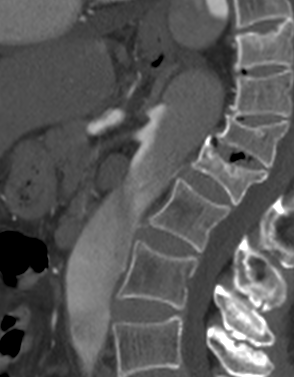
CT angiogram of the abdomen, sagittal view.
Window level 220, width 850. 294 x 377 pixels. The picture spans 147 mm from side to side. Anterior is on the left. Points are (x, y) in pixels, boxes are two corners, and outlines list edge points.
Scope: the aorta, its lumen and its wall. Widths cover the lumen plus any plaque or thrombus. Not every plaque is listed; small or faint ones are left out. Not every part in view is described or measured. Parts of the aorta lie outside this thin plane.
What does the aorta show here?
Descending thoracic aorta: (167, 0)-(228, 47)
- finding: dissected segment
- size: cut off-center by this plane
- true lumen: outline (205, 0) (226, 0) (228, 3) (226, 18) (222, 19) (210, 14)
- non-calcified plaque or thrombus: (192, 23)
Abdominal aorta: outline (189, 70) (206, 70) (204, 74) (212, 75) (219, 86) (213, 122) (181, 159) (148, 163) (171, 165) (170, 177) (138, 218) (125, 269) (109, 295) (110, 316) (103, 342) (74, 344) (66, 294) (71, 253) (96, 211) (125, 181) (147, 122) (147, 108) (158, 105) (169, 85)
- finding: dissection
- size: up to about 27 mm wide on this picture
- true lumen: outline (155, 105) (169, 109) (145, 158) (149, 165) (145, 176) (152, 170) (150, 176) (156, 176) (162, 187) (140, 213) (134, 229) (135, 193) (133, 187) (128, 188) (131, 180) (126, 175) (142, 128) (149, 121) (146, 111), about 250 HU
- false lumen: outline (113, 193) (112, 201) (118, 201) (123, 230) (121, 244) (124, 253) (119, 263) (124, 264) (125, 269) (121, 272) (118, 266) (111, 283) (110, 316) (105, 331) (95, 344) (74, 343) (72, 335) (82, 335) (83, 331) (79, 324) (72, 323) (67, 309) (68, 261) (84, 228); (166, 178)
- non-calcified plaque or thrombus: outline (189, 70) (204, 70) (204, 74) (211, 75) (219, 86) (217, 112) (210, 127) (200, 135) (199, 143) (188, 149) (181, 159) (175, 162) (149, 161) (146, 158) (155, 145) (159, 124) (170, 109) (161, 103) (161, 99) (178, 75) (185, 75), about 100 HU